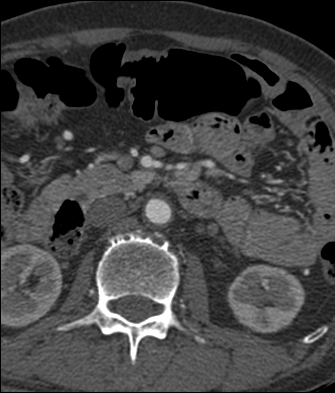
Transverse CT angiography image through the abdomen.
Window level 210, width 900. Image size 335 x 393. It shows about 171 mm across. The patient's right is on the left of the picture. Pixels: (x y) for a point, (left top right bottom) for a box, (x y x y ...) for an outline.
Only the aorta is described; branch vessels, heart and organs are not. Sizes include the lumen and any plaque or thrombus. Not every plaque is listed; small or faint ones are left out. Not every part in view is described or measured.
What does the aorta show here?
[{"segment": "abdominal aorta", "location": "outline (152 199 162 200 168 206 169 218 165 222 152 222 145 215 145 207)", "finding": "single lumen, without aneurysm or stenosis", "size": "measuring 14 by 12 mm"}]